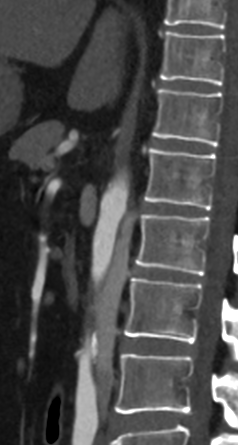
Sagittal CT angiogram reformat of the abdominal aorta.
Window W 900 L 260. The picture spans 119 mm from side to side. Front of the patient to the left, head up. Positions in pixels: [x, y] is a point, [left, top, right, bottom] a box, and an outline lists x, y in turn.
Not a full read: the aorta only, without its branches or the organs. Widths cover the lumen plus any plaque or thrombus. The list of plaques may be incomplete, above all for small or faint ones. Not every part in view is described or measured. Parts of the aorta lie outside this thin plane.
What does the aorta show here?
Abdominal aorta outline [117, 179, 125, 180, 132, 204, 127, 211, 135, 215, 128, 275, 114, 317, 111, 386, 99, 389, 111, 393, 97, 397, 107, 407, 97, 422, 75, 422, 80, 351, 89, 335, 85, 320, 96, 295, 93, 227, 102, 196]: dissection, with two lumens, greatest width here about 18 mm. True lumen: [83, 410]; [113, 204]. False lumen: outline [91, 382, 97, 386, 98, 391, 95, 409, 91, 408]; outline [127, 216, 133, 217, 127, 242, 128, 275, 121, 287, 114, 317, 117, 332, 113, 336, 109, 359, 111, 368, 104, 370, 96, 361, 95, 348, 99, 341, 96, 330, 99, 327, 94, 307, 116, 253, 113, 246, 123, 237, 121, 230]. Non-calcified plaque or thrombus: outline [89, 312, 97, 314, 98, 327, 94, 331, 84, 330, 86, 316]; [119, 234].